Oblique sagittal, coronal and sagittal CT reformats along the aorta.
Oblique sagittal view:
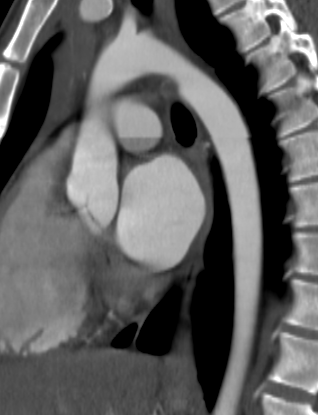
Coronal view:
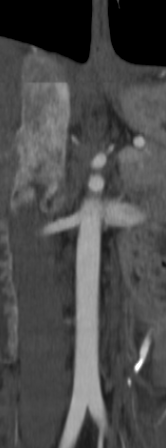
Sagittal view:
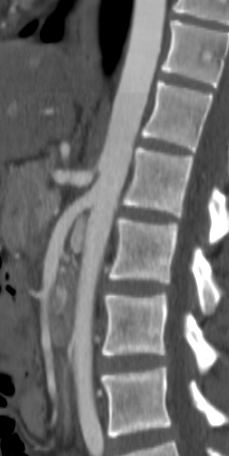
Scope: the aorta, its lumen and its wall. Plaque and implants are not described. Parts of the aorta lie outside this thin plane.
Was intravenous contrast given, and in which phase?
Contrast-enhanced, arterial phase. Attenuation in the aorta is near 390 HU.
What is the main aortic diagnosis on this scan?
Normal aorta of an adult under 30.